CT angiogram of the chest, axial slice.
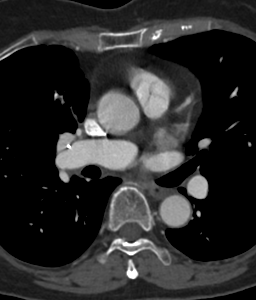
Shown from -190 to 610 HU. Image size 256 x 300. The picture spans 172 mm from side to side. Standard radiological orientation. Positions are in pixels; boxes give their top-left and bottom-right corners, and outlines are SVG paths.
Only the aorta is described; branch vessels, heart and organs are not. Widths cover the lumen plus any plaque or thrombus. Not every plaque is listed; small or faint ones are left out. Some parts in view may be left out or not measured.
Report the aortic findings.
[{"segment": "ascending aorta", "location": "outline M108 94L119 95L129 99L137 109L136 120L129 128L122 131H111L107 130L100 122L98 118L100 102L102 98Z", "finding": "single lumen, without aneurysm or stenosis", "size": "27 x 25 mm"},
{"segment": "descending aorta", "location": "outline M171 197L183 199L188 205V216L182 223L170 224L162 217V204Z", "finding": "no aneurysm, dissection or stenosis", "size": "about 19 mm across"}]